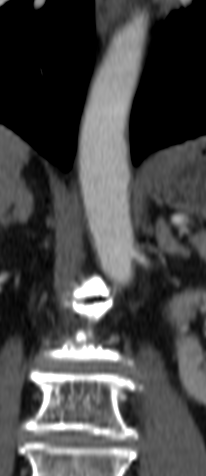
CT angiography of the abdomen, coronal view.
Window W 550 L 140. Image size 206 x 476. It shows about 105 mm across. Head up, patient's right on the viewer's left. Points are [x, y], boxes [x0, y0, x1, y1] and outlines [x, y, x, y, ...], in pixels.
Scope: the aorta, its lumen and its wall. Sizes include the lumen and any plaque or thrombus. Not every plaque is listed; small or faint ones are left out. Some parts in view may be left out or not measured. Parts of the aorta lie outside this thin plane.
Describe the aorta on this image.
Aorta from the descending thoracic part to the abdominal part: outline [135, 17, 142, 17, 143, 37, 122, 136, 128, 171, 128, 218, 136, 256, 130, 261, 129, 276, 124, 282, 119, 282, 103, 269, 91, 232, 80, 174, 81, 139, 94, 82, 115, 36]
- finding: single lumen, without aneurysm or stenosis
- size: up to about 24 mm wide on this picture